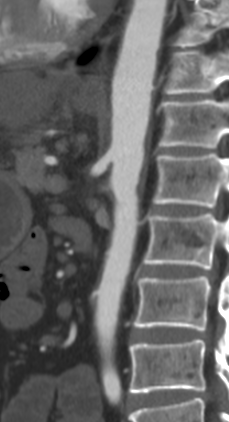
CT angiogram of the abdomen, sagittal view.
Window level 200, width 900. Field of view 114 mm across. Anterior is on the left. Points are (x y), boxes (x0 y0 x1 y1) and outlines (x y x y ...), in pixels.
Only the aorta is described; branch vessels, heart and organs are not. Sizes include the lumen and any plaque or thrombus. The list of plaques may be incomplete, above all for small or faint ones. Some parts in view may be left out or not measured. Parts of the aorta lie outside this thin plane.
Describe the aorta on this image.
Aorta from the descending thoracic part to the abdominal part outline (133 0 167 0 167 3 152 80 144 161 136 186 136 239 110 355 118 377 102 377 105 358 98 343 94 317 96 290 102 277 105 252 110 245 116 203 109 185 110 164 106 161 111 140 111 79): single lumen, without aneurysm or stenosis, greatest width here about 20 mm.